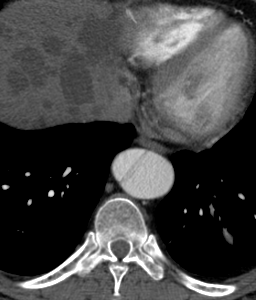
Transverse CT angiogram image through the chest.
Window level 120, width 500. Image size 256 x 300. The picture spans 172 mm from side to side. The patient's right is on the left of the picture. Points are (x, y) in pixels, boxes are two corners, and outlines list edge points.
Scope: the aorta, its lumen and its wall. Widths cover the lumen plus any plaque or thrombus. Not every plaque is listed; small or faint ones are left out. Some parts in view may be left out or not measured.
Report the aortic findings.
[{"segment": "descending aorta", "location": "(113, 149)-(172, 197)", "finding": "dissected, with a true and a false lumen", "size": "about 31 mm wide, cut at a slant", "true lumen": "outline (133, 149) (144, 150) (144, 156) (130, 176) (126, 179) (122, 177) (119, 180) (115, 176) (113, 164) (122, 153), along the right anterior wall, about 230 HU", "false lumen": "(151, 178), along the left posterior wall, near 220 HU"}]